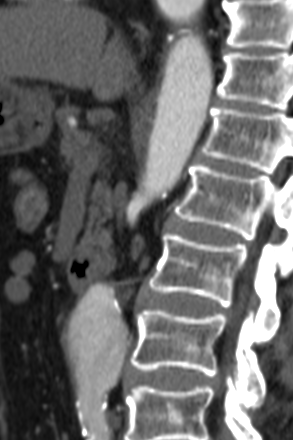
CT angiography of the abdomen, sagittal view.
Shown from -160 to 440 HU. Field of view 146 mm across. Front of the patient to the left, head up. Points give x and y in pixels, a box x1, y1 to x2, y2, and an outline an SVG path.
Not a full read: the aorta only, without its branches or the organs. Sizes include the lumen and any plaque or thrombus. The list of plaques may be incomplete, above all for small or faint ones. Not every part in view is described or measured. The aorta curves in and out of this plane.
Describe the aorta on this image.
Descending aorta: x1=158 y1=0 x2=202 y2=20
- finding: not aneurysmal, dissected or narrowed
- size: cut off-center by this plane
Aorta from the diaphragm to the abdominal part: outline M179 29H190L203 47L212 85L209 101L177 178L165 194L143 199L140 194L144 190L154 128L151 119L158 109L155 100L161 92L167 60L175 46L167 38Z
- finding: no aneurysm, dissection or stenosis
- size: up to about 24 mm wide on this picture
Abdominal aorta: x1=66 y1=284 x2=131 y2=408
- finding: aneurysmal dilatation
- size: cut off-center by this plane
- non-calcified wall material: (x=128, y=338), about 80 HU
- wall calcification: (x=78, y=404); (x=104, y=405); (x=115, y=303)